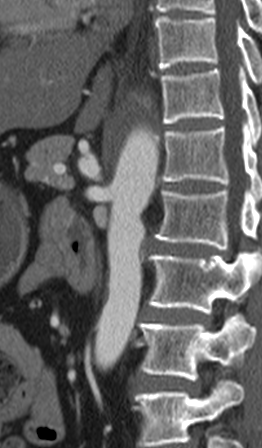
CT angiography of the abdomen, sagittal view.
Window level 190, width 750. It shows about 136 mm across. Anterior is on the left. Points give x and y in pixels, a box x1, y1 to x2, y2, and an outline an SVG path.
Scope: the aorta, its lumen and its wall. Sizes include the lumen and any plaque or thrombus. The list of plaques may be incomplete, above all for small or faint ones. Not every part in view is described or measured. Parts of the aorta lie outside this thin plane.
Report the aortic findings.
Aorta from the diaphragm to the abdominal part outline M133 131H149L155 136L157 151L153 185L137 216L144 230L137 250L139 300L121 351L110 364H101L96 345L99 320L110 296L108 235L114 202L102 194L116 176L122 150Z: not aneurysmal, dissected or narrowed, greatest width here about 20 mm.